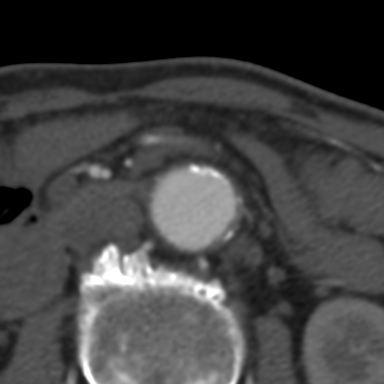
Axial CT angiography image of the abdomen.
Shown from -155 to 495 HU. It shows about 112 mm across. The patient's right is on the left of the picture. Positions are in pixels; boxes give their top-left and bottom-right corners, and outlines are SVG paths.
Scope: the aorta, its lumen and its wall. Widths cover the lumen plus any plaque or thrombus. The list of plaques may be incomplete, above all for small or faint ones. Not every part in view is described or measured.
Findings:
Abdominal aorta x1=153 y1=165 x2=246 y2=249: mild dilatation, measuring 29 by 24 mm. Contrast-filled lumen: (x=192, y=218), near 250 HU.
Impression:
Mild dilatation of the abdominal aorta.